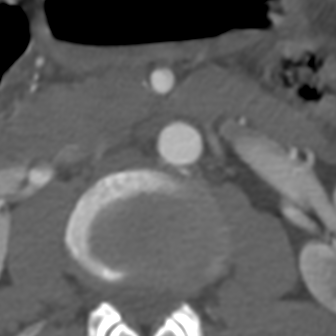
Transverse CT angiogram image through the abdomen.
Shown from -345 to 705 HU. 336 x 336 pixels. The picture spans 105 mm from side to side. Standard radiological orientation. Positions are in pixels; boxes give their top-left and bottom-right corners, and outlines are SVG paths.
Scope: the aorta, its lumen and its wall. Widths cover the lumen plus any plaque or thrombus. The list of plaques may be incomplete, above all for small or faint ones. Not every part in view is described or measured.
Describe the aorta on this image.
Abdominal aorta outline M173 123L189 125L200 136V153L184 165L167 162L158 149L160 134Z: unremarkable, 14 x 13 mm. Patent lumen: near 390 HU.